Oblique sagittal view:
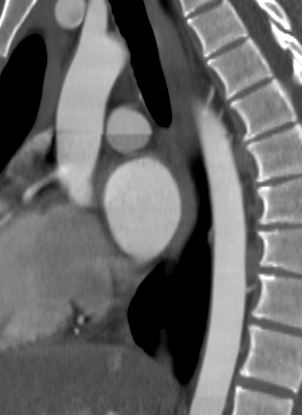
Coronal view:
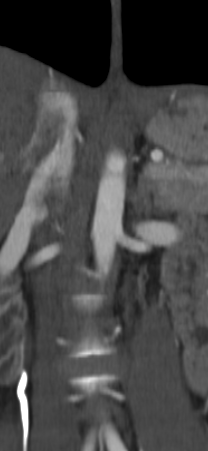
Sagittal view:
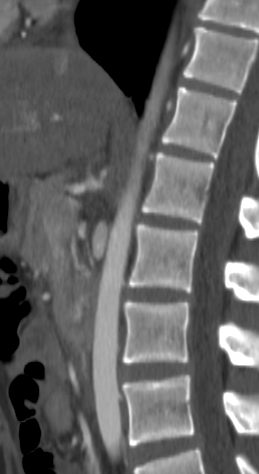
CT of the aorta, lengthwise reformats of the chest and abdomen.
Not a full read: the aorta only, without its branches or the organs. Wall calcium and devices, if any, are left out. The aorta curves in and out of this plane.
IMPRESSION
This is an arterial-phase CT angiogram. The aortic blood measures about 390 HU. Normal aorta of an adult under 30.